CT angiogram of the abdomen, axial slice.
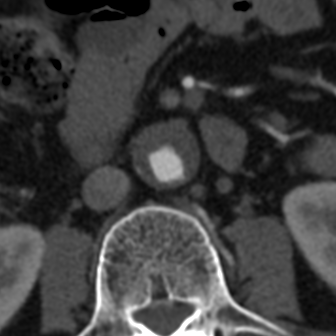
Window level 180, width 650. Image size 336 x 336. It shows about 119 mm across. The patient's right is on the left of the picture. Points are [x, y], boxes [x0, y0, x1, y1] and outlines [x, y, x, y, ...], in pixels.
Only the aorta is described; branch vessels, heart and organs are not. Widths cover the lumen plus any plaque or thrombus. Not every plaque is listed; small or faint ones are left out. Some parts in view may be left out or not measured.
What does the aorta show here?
Abdominal aorta outline [153, 123, 177, 123, 185, 127, 196, 142, 196, 168, 189, 179, 177, 187, 155, 187, 147, 183, 135, 164, 135, 141, 139, 133]: narrowed lumen (stenosis), measuring 24 by 22 mm. Contrast-filled lumen: outline [160, 148, 169, 148, 179, 157, 183, 171, 177, 179, 160, 181, 156, 177, 149, 156], on the posterior side, taking 25% of the vessel's area, about 300 HU. Non-calcified wall material: [166, 136], around most of the circumference.